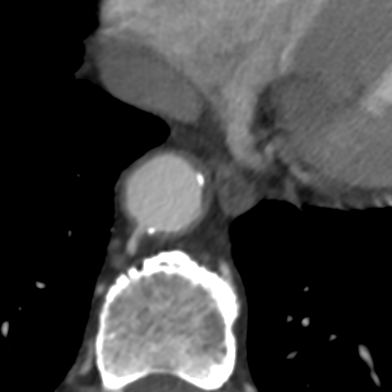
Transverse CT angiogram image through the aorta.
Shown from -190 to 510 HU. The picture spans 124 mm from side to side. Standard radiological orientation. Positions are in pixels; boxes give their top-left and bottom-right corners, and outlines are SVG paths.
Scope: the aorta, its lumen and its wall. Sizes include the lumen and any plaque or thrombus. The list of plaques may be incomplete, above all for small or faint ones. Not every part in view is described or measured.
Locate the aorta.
x1=130 y1=157 x2=201 y2=234.
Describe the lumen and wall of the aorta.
Lumen: near 270 HU. Calcified plaque: (x=151, y=230), on the posterior side; (x=200, y=179), on the left anterior side.
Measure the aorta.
25 x 22 mm.
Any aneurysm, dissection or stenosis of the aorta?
No aneurysm, dissection or stenosis.